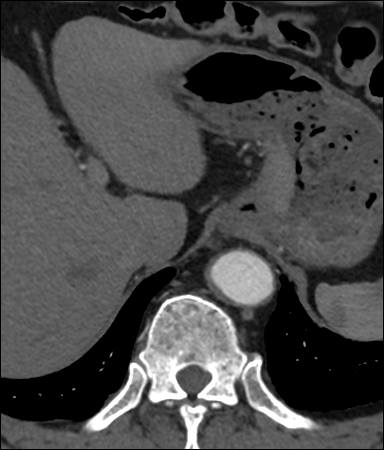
CT angiography of the aorta, axial slice.
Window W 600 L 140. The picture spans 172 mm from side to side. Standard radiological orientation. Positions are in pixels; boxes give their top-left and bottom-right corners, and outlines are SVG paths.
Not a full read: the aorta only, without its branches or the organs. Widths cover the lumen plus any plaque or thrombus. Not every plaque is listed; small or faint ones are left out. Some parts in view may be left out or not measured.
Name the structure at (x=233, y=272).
Contrast-filled lumen of the aorta.
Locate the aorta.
x1=213 y1=252 x2=270 y2=303.
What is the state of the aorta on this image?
No aneurysm, dissection or stenosis.
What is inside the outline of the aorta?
Contrast-filled lumen: near 270 HU.
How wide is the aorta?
About 21 mm wide, cut at a slant.